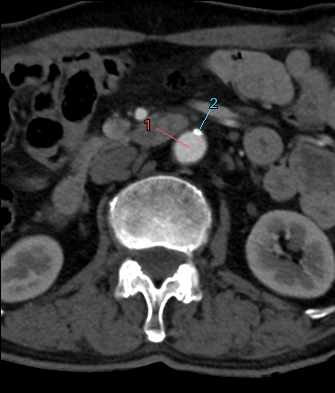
CT angiogram of the abdomen, axial slice.
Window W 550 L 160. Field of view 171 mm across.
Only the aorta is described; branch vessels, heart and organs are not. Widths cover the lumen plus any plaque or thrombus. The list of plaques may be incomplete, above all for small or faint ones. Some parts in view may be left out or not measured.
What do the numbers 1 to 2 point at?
1. Lumen of the abdominal aorta.
2. Calcified plaque in the abdominal aorta.
No aneurysm, dissection or stenosis here. Atherosclerosis, with aortic wall calcification.